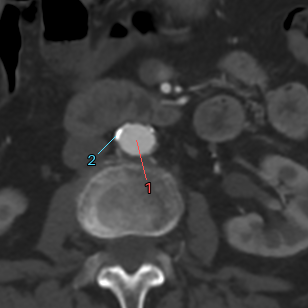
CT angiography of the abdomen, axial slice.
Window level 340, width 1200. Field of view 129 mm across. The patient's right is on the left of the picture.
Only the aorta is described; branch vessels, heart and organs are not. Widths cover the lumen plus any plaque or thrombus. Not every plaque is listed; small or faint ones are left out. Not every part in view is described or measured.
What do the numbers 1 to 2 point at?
1. Patent lumen of the abdominal aorta.
2. Calcified plaque in the abdominal aorta.
No aneurysm, dissection or stenosis here. Atherosclerosis, with calcified plaque.